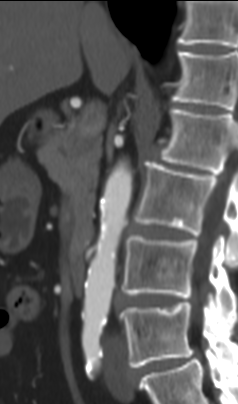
Sagittal CT angiography reformat of the abdominal aorta.
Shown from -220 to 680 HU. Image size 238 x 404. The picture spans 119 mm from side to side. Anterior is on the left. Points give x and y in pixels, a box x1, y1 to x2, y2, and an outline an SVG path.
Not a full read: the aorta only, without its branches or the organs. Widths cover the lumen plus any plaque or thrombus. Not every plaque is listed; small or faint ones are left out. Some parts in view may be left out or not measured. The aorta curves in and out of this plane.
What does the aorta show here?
Abdominal aorta outline M117 167L133 170L136 176L131 177L125 224L116 245L114 284L106 322L98 339L101 354L88 356L82 339L85 323L83 293L87 268L94 257L100 230L98 200L105 194L106 183Z: no aneurysm, dissection or stenosis, greatest width here about 14 mm. Non-calcified plaque or thrombus: (x=133, y=174). Calcified plaque: (x=86, y=284); (x=90, y=271); (x=100, y=353); (x=102, y=201); (x=104, y=321).